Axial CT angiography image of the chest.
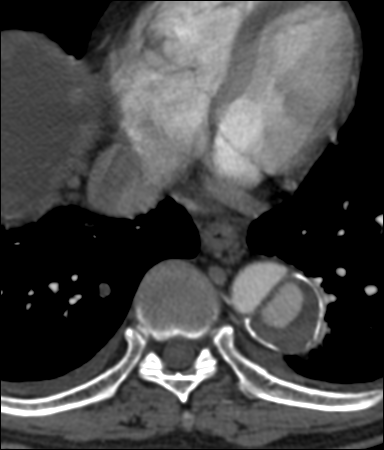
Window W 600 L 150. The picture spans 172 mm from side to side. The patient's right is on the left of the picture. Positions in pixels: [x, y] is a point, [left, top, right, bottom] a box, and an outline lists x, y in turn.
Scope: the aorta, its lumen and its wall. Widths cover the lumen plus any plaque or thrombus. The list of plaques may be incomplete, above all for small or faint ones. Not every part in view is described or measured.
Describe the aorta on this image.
Descending aorta outline [255, 263, 275, 263, 299, 272, 317, 291, 323, 306, 321, 325, 317, 336, 308, 345, 267, 347, 253, 339, 245, 329, 242, 314, 231, 303, 231, 293, 239, 273]: dissection, 44 x 35 mm. True lumen: outline [255, 263, 275, 263, 284, 266, 285, 276, 255, 304, 251, 314, 246, 314, 234, 308, 231, 293, 239, 273], on the right anterior side, near 230 HU. False lumen: outline [288, 282, 295, 284, 302, 294, 299, 311, 283, 327, 268, 324, 264, 321, 262, 310], about 160 HU. Non-calcified plaque or thrombus: [299, 329], on the left posterior side, near 30 HU. Wall calcification: [252, 333], on the right posterior side; [299, 276], on the left anterior side.